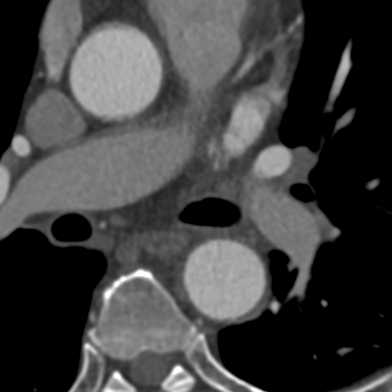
Transverse CT angiogram image through the chest.
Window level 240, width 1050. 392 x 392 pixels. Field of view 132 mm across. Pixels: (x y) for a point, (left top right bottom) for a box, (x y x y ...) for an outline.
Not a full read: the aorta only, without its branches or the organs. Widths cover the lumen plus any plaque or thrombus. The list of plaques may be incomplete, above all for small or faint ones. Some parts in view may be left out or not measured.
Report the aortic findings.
[{"segment": "ascending aorta", "location": "outline (108 23 129 25 141 31 162 60 162 79 154 99 131 118 121 120 106 120 88 112 73 95 69 83 71 60 77 48 96 29 102 29)", "finding": "single lumen, without aneurysm or stenosis", "size": "33 x 31 mm"},
{"segment": "descending aorta", "location": "outline (209 239 242 243 263 264 265 287 261 297 248 312 234 320 217 320 203 314 184 287 184 266 188 256)", "finding": "not aneurysmal, dissected or narrowed", "size": "diameter about 28 mm", "patent lumen": "near 390 HU"}]